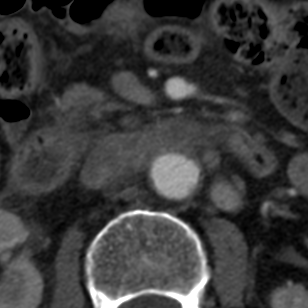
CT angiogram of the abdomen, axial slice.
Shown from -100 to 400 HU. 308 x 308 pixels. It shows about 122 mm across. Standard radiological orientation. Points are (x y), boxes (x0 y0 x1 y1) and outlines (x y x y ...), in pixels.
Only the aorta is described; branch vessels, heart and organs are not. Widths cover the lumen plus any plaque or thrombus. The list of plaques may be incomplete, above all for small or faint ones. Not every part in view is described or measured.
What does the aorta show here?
Abdominal aorta (153 155 198 196): no aneurysm, dissection or stenosis, diameter about 17 mm. Lumen: near 220 HU.